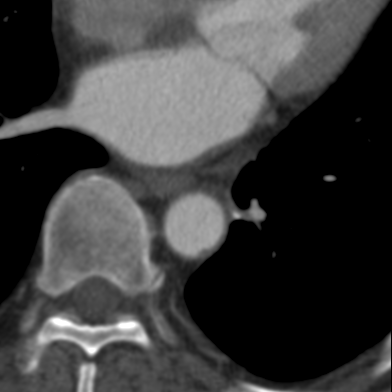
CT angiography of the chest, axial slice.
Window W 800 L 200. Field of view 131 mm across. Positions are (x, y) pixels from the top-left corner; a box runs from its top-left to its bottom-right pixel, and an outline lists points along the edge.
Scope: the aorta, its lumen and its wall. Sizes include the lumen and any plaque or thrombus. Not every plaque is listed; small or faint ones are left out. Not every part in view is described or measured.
Aorta:
Descending aorta (165, 193)-(224, 256): no aneurysm, dissection or stenosis, 22 x 20 mm. Lumen: near 290 HU.
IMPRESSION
No aneurysm, dissection or stenosis here.